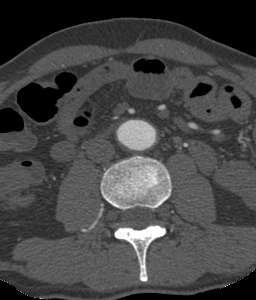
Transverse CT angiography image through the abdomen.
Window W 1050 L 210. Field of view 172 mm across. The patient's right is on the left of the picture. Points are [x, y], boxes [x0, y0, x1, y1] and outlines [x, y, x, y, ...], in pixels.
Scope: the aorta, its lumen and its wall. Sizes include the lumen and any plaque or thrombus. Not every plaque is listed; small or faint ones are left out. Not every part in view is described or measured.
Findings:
Abdominal aorta [118, 120, 155, 149]: not aneurysmal, dissected or narrowed, short axis about 20 mm (oblique cut). Patent lumen: about 430 HU.
Conclusion:
No aneurysm, dissection or stenosis here.